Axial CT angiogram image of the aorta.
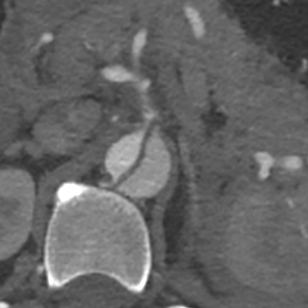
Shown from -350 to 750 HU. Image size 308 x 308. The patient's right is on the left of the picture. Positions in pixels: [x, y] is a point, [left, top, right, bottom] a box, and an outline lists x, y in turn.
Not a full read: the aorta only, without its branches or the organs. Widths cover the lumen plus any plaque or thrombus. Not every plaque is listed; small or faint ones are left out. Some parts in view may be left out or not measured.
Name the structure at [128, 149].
True lumen of the aorta.
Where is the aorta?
Outline [146, 112, 157, 115, 155, 131, 168, 152, 168, 170, 166, 181, 154, 193, 132, 197, 112, 184, 105, 159, 112, 143, 141, 128].
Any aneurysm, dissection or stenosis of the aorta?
Dissection.
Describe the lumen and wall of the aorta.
True lumen: outline [146, 112, 157, 115, 157, 124, 148, 138, 142, 137, 135, 162, 113, 182, 112, 174, 105, 165, 112, 143, 139, 132, 143, 128, 143, 115], on the right anterior side, about 400 HU. False lumen: outline [154, 130, 164, 144, 162, 149, 168, 152, 166, 181, 150, 195, 126, 195, 123, 190, 119, 190, 119, 185, 126, 183, 143, 163, 148, 139], on the left posterior side, near 290 HU.